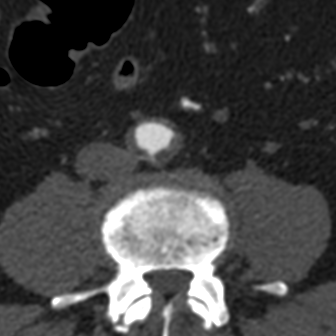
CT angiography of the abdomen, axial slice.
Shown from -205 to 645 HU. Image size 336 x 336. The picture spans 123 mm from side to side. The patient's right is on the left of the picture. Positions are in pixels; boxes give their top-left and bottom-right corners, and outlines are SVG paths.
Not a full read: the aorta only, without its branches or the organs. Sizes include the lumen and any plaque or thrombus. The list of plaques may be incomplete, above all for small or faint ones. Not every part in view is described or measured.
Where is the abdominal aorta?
x1=136 y1=123 x2=170 y2=150.
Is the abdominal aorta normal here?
Single lumen, without aneurysm or stenosis.
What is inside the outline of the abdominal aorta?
Contrast-filled lumen: near 480 HU.
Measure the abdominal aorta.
About 10 mm wide, cut at a slant.